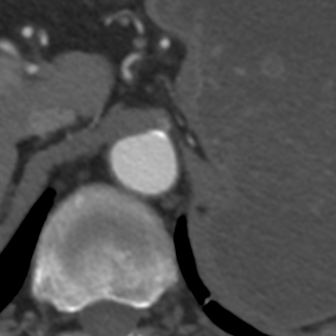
Axial CT angiography image of the aorta.
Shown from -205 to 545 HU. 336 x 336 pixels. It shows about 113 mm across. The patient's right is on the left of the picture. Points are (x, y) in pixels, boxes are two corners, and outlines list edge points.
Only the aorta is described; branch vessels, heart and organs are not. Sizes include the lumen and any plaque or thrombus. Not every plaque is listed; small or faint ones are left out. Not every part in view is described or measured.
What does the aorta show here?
Aorta: (112, 127)-(173, 192)
- finding: single lumen, without aneurysm or stenosis
- size: about 21 mm across
- patent lumen: about 330 HU
- calcified plaque: (160, 134), along the anterior wall